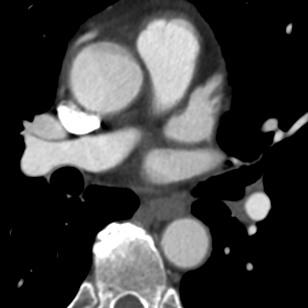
CT angiography of the chest, axial slice.
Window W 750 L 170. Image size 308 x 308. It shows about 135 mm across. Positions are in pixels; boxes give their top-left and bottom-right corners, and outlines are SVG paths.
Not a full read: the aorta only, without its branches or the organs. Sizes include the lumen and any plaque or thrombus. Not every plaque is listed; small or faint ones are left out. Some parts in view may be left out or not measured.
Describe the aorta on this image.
Ascending aorta x1=68 y1=42 x2=139 y2=113: no aneurysm, dissection or stenosis, measuring 31 by 31 mm. Contrast-filled lumen: near 370 HU.
Descending thoracic aorta x1=161 y1=218 x2=208 y2=266: single lumen, without aneurysm or stenosis, 22 x 21 mm. Contrast-filled lumen: near 330 HU.